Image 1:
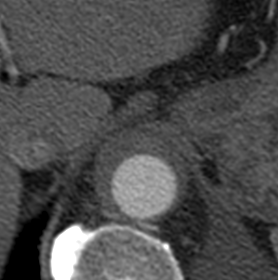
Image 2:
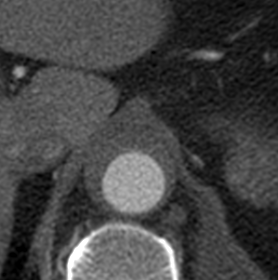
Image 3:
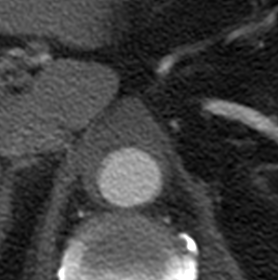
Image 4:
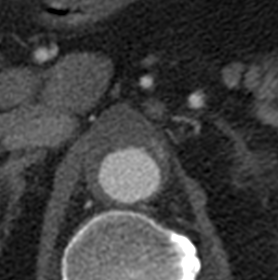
Consecutive axial CT angiography images running from head to feet.
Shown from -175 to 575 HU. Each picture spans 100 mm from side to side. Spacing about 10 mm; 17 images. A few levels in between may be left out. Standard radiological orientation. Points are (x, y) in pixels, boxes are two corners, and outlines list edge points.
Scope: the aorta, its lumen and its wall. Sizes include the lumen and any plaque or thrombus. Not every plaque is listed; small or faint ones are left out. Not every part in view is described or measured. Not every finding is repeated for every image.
Image 2. Aorta (87, 132)-(174, 213): dissected, with a true and a false lumen, diameter about 31 mm. True lumen: (136, 175). False lumen: (111, 149), on the right anterior side, near 60 HU.
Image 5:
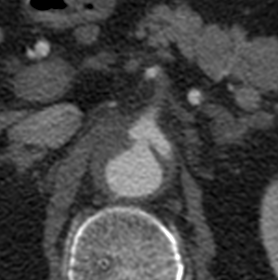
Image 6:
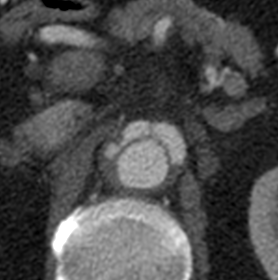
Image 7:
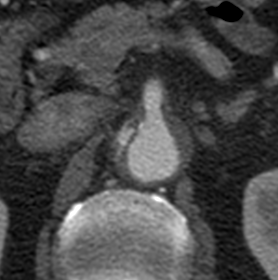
Image 7. Aorta (115, 100)-(190, 185): dissection, measuring 29 by 26 mm. True lumen: (153, 154). False lumen: (127, 135), on the right side; (179, 134), along the left wall.
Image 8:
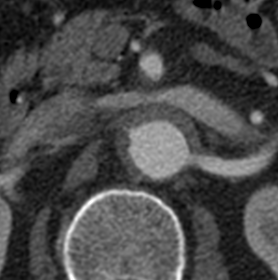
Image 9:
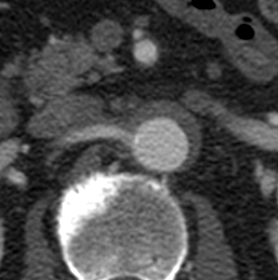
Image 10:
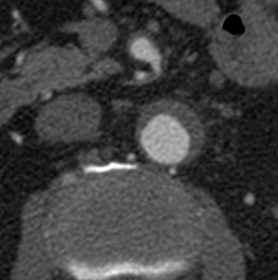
Image 10. Abdominal aorta (137, 102)-(201, 166): dissection, 24 x 23 mm. True lumen: (165, 140). False lumen: (187, 118), on the left anterior side, near 50 HU.
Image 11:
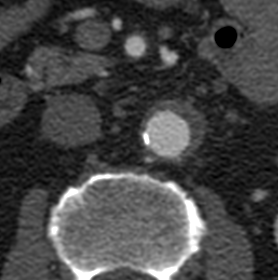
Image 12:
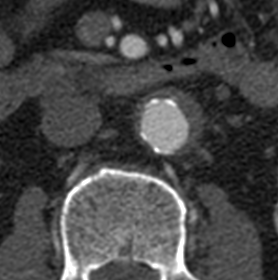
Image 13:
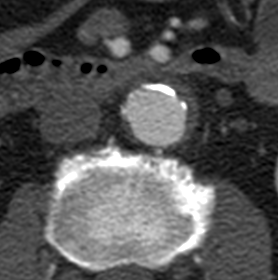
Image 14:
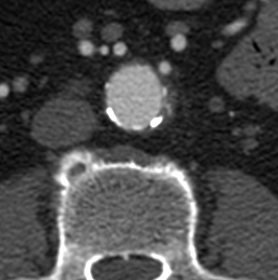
Image 13. Abdominal aorta (124, 78)-(198, 149): dissection, measuring 27 by 25 mm. True lumen: (156, 118). False lumen: (193, 108), along the left wall, about 50 HU. Calcified plaque: (167, 90), along the anterior wall; (183, 105), along the left wall.
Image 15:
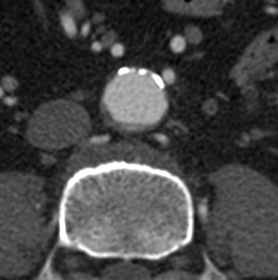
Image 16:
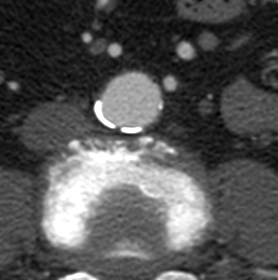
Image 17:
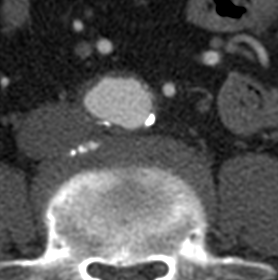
Image 16. Abdominal aorta (98, 72)-(160, 132): no aneurysm, dissection or stenosis, diameter about 22 mm. Patent lumen: (138, 97). Calcified plaque: (98, 107), along the right wall; (128, 130), on the posterior side.
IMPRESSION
Dissection of the aorta, seen from images 1 to 13, widest on image 1 (short axis about 31 mm). Mild dilatation of the abdominal aorta, seen on image 14. Calcified plaque and non-calcified plaque or thrombus.